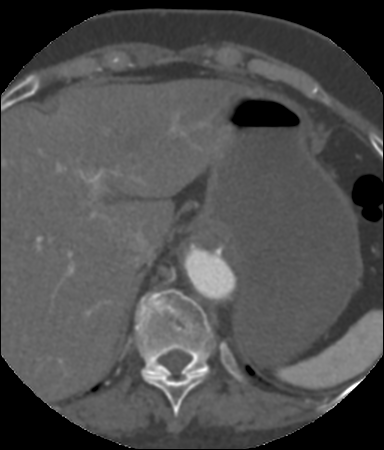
Transverse CT angiography image through the aorta.
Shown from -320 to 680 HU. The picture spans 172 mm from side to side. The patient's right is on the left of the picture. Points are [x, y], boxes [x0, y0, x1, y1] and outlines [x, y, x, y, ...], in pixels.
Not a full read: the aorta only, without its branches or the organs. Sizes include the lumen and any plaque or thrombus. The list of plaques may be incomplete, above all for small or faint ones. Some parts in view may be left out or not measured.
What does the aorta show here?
Aorta [179, 243, 236, 305]: single lumen, without aneurysm or stenosis, about 22 mm wide, cut at a slant. Patent lumen: outline [193, 248, 206, 251, 225, 262, 229, 268, 227, 272, 234, 277, 234, 286, 227, 296, 208, 297, 194, 286, 185, 266, 186, 257], near 400 HU. Non-calcified plaque or thrombus: [183, 270], on the right side; outline [188, 282, 191, 282, 192, 287, 203, 296, 209, 299, 224, 299, 224, 302, 218, 305, 201, 302, 188, 286], on the posterior side.